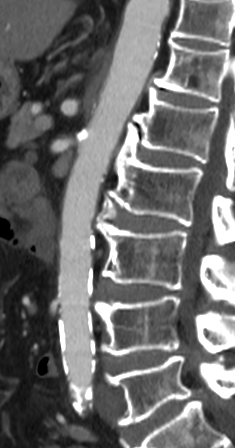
CT angiogram of the abdomen, sagittal view.
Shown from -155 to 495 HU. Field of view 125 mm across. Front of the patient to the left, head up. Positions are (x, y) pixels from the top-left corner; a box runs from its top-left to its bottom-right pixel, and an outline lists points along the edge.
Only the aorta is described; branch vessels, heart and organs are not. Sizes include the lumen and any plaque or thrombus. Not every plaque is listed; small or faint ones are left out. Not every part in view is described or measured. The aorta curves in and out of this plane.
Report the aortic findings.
Aorta from the descending thoracic part to the abdominal part outline (126, 0) (169, 0) (169, 16) (161, 32) (158, 57) (136, 108) (117, 137) (93, 215) (89, 310) (97, 360) (92, 395) (69, 395) (59, 358) (56, 298) (61, 201) (75, 154) (87, 136) (93, 102) (112, 63): no aneurysm, dissection or stenosis, up to about 23 mm wide on this picture. Calcified plaque: (62, 335); (88, 395); (90, 283); (90, 325); (92, 239); (92, 345).